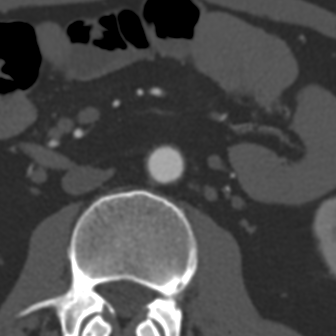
CT angiography of the abdomen, axial slice.
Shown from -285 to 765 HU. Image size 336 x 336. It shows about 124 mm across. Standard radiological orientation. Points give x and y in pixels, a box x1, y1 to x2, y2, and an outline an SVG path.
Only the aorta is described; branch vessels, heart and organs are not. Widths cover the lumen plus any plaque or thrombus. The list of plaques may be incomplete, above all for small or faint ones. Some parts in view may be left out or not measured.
Findings:
Abdominal aorta outline M162 146L173 148L182 159L181 174L169 182H159L149 172V157Z: not aneurysmal, dissected or narrowed, measuring 14 by 12 mm.
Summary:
No aneurysm, dissection or stenosis here.